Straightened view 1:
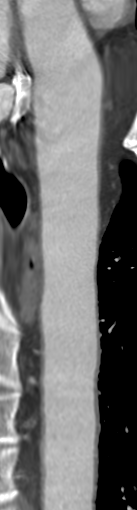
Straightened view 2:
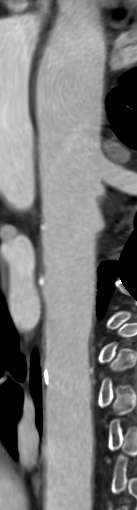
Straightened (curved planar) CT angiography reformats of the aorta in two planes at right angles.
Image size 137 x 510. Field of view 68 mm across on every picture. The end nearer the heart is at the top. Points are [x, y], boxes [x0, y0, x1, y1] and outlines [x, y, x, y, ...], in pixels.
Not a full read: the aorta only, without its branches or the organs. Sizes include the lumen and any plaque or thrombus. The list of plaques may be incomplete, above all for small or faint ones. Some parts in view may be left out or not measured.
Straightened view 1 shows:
Aorta from the ascending part to the descending thoracic part [29, 0, 102, 509]: not aneurysmal, dissected or narrowed, up to about 34 mm wide on this picture.
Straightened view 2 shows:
Aorta from the ascending part to the descending thoracic part [36, 0, 105, 509]: no aneurysm, dissection or stenosis, greatest width here about 34 mm. Non-calcified wall material: [91, 349]. Calcified plaque: [41, 281]; [46, 377].
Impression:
No aneurysm, dissection or stenosis here. Atherosclerosis, with calcified plaque and non-calcified plaque or thrombus.